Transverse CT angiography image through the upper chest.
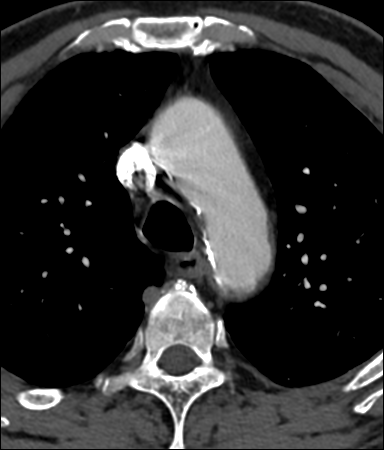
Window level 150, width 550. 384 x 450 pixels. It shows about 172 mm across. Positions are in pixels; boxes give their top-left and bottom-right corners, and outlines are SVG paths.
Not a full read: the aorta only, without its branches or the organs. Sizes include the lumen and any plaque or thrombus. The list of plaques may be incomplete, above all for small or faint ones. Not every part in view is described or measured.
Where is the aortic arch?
Outline M182 99H195L207 105L219 118L264 211L267 266L251 287H231L216 281L201 234L206 221L189 207L183 182L168 173L155 154L153 126L169 107Z.
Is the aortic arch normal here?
Not aneurysmal, dissected or narrowed.
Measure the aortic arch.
Cut lengthwise, about 32 mm wide.
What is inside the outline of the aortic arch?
Contrast-filled lumen: near 240 HU. Calcified plaque: (x=198, y=210); (x=210, y=256); (x=218, y=279).